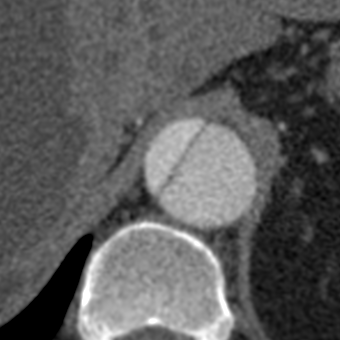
Axial CT angiography image of the aorta.
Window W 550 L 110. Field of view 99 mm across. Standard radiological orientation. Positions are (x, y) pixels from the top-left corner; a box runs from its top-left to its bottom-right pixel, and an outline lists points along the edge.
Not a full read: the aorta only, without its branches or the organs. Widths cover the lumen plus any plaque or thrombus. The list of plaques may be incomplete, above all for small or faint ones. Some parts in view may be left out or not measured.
FINDINGS
Aorta outline (184, 119) (200, 119) (230, 133) (249, 156) (254, 193) (233, 219) (219, 224) (189, 222) (177, 217) (149, 185) (147, 151) (151, 143) (168, 126): dissected, with a true and a false lumen, 33 x 28 mm. True lumen: (168, 148), along the right anterior wall. False lumen: outline (207, 126) (230, 133) (240, 143) (251, 161) (254, 185) (247, 205) (233, 219) (225, 219) (220, 213) (218, 224) (207, 219) (200, 224) (189, 222) (182, 215) (177, 217) (160, 200) (165, 191) (174, 191) (172, 184) (183, 175) (180, 167), along the left posterior wall, about 200 HU.
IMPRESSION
Dissection of the aorta.